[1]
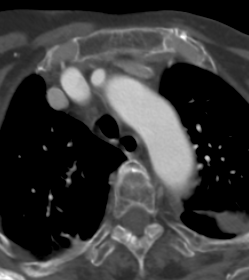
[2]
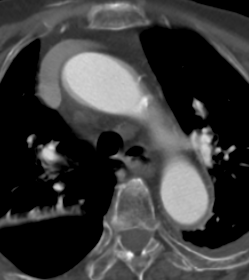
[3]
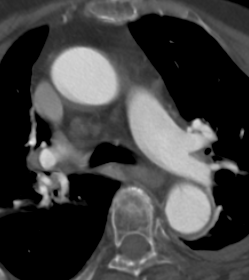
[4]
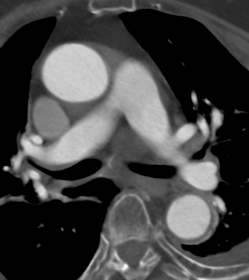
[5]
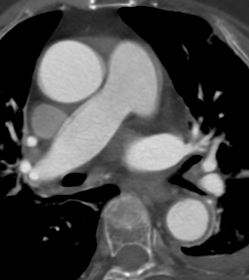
Consecutive axial CT angiogram images running from head to feet.
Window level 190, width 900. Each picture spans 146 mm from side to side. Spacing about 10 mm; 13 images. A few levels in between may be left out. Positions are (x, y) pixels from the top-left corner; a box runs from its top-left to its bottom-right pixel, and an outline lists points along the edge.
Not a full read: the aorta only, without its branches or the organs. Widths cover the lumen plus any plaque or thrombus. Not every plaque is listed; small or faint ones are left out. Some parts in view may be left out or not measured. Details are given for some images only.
Image 2. Ascending aorta (62, 53)-(148, 116): single lumen, without aneurysm or stenosis, seen along its length, about 30 mm in width. Descending aorta (161, 161)-(206, 222): single lumen, without aneurysm or stenosis, about 26 mm wide, cut at a slant.
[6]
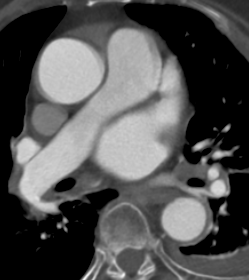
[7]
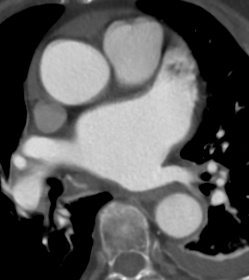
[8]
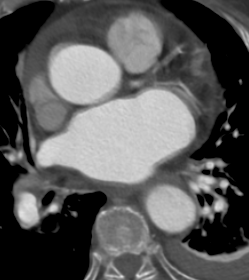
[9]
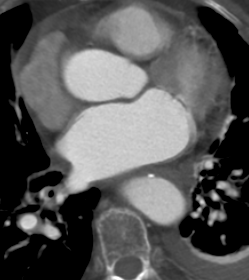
Image 9. Descending aorta (125, 173)-(184, 222): no aneurysm, dissection or stenosis, about 24 mm wide, cut at a slant.
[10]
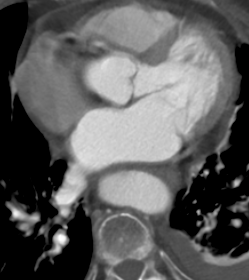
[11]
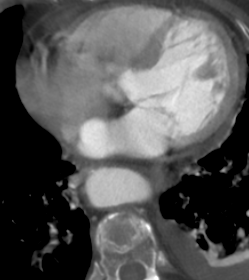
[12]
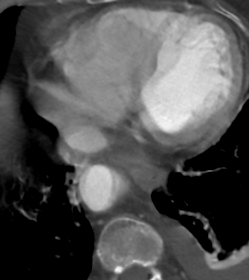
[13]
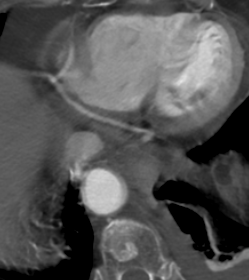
Image 10. Descending aorta (100, 171)-(168, 212): no aneurysm, dissection or stenosis, seen along its length, about 21 mm in width.
Conclusion:
Borderline calibre of the ascending aorta, seen from images 4 to 8. No dissection or stenosis on these images.